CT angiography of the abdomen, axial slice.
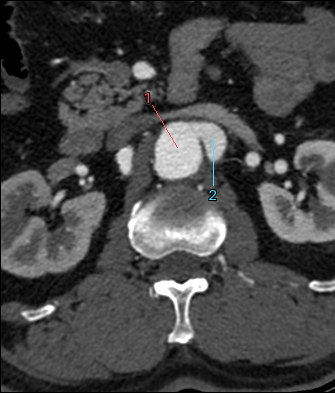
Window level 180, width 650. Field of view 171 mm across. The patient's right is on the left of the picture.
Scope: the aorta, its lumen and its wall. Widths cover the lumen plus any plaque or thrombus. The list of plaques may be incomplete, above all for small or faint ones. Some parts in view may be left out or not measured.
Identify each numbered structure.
1. False lumen of the abdominal aorta.
2. True lumen of the abdominal aorta.
Dissection of the abdominal aorta.